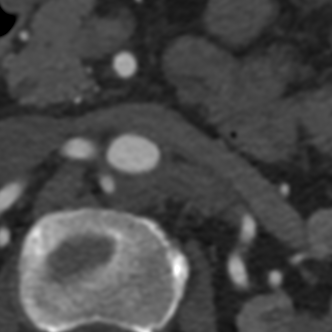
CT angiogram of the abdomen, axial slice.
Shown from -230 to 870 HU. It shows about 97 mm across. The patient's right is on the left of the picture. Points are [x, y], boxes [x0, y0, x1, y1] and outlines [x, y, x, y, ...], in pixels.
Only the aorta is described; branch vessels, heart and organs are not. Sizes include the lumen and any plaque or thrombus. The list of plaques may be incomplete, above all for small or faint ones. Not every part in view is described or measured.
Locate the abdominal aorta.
[100, 130, 175, 205].
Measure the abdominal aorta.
Diameter about 22 mm.
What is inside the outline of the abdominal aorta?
True lumen: [132, 154], on the anterior side. False lumen: [138, 188], along the posterior wall, about 50 HU.
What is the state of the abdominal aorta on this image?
Dissected, with a true and a false lumen.